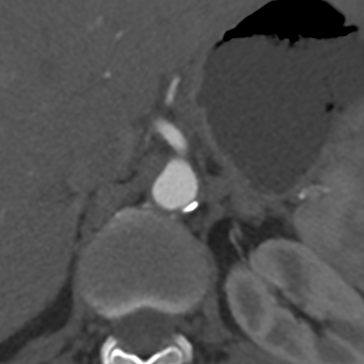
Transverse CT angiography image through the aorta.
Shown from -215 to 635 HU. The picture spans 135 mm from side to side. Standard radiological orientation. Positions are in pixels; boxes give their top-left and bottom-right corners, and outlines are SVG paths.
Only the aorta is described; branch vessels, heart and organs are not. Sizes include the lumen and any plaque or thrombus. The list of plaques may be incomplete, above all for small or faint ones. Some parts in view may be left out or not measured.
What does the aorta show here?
Aorta x1=152 y1=164 x2=197 y2=214: not aneurysmal, dissected or narrowed, diameter about 18 mm. Calcified plaque: (x=192, y=206), along the left posterior wall.